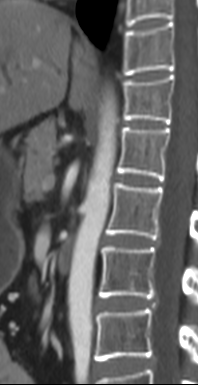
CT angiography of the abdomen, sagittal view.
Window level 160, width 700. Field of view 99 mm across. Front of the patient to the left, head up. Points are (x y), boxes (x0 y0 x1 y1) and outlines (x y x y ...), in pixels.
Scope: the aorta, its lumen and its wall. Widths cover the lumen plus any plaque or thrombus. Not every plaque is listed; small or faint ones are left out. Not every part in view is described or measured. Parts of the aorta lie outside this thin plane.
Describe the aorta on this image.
Abdominal aorta outline (106 104 112 105 116 120 113 129 115 151 109 179 109 202 93 265 89 356 75 357 68 302 72 253 84 216 80 208 86 197 88 183 96 161 100 144 101 120): unremarkable, cut off-center by this plane.